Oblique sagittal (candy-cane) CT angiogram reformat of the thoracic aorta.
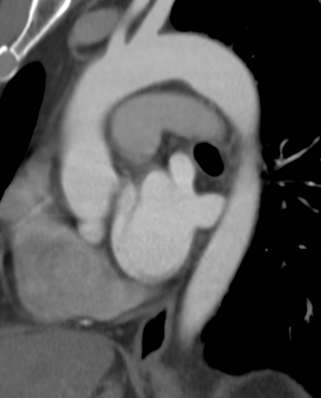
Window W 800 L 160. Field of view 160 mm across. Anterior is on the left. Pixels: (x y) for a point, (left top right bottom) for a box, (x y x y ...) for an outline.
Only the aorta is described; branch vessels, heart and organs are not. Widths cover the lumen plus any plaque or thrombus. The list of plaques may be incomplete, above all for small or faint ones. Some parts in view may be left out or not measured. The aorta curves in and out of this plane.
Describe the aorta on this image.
Aorta from the ascending part to the descending thoracic part outline (163 34 187 34 208 39 226 49 242 64 255 96 252 130 244 136 215 101 193 88 188 81 165 78 126 93 103 115 100 133 108 152 109 166 77 166 63 160 69 135 67 112 90 64 103 57 110 44): not aneurysmal, dissected or narrowed, cut off-center by this plane.
Descending thoracic aorta outline (249 156 250 159 252 158 252 177 255 179 255 206 246 241 227 279 225 288 210 310 204 314 201 322 188 332 183 323 188 288 201 258 224 217 235 191 236 182 241 177 241 170): no aneurysm, dissection or stenosis, only partly in this plane.